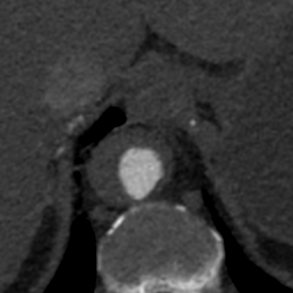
CT angiogram of the aorta, axial slice.
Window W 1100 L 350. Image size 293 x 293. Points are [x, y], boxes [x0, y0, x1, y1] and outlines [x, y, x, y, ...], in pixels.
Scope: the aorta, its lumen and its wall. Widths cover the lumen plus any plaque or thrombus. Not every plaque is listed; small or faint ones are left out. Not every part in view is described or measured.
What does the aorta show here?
Aorta [91, 140, 162, 201]: dissected, with a true and a false lumen. True lumen: [139, 169], on the left side. False lumen: outline [119, 140, 130, 144, 118, 161, 118, 178, 129, 195, 124, 201, 103, 194, 91, 177, 94, 156, 106, 144], on the right side, about 50 HU.